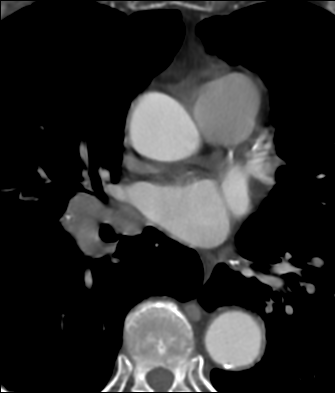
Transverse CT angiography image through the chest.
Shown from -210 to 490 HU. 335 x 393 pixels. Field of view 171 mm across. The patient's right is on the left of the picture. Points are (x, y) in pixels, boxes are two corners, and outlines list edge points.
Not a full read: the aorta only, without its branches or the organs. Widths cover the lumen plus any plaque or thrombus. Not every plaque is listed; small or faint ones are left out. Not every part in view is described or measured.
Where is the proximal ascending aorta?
(128, 92)-(199, 161).
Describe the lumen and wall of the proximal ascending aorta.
Lumen: about 310 HU.
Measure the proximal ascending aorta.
Measuring 39 by 33 mm.
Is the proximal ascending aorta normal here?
Borderline calibre; not dissected or narrowed.
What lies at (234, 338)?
Lumen of the descending aorta.
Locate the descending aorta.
(204, 310)-(262, 368).
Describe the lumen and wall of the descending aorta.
Lumen: about 300 HU. Wall calcification: (227, 366), on the posterior side.
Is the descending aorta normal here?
Not aneurysmal, dissected or narrowed.
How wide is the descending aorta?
30 x 30 mm.